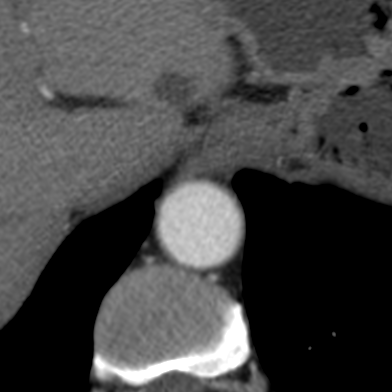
Axial CT angiogram image of the aorta.
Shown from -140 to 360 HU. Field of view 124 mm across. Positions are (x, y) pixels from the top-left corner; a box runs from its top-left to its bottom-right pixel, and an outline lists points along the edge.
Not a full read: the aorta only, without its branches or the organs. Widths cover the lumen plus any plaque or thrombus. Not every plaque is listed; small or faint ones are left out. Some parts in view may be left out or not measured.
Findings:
Aorta outline (187, 184) (208, 184) (221, 191) (238, 214) (236, 242) (218, 262) (204, 266) (180, 262) (163, 241) (160, 219) (165, 201): single lumen, without aneurysm or stenosis, measuring 26 by 25 mm.
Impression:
No aneurysm, dissection or stenosis here.